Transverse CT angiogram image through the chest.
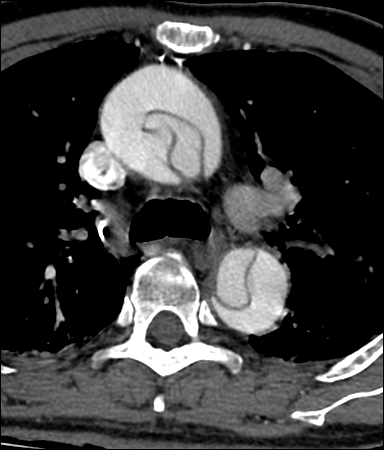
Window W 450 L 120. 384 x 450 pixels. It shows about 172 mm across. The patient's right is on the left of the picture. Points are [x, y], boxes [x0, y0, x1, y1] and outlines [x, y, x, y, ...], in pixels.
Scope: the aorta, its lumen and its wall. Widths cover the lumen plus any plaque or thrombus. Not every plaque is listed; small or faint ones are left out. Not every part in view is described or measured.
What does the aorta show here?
Ascending aorta [101, 66, 219, 182]: aneurysm with dissection, 56 x 48 mm. True lumen: outline [152, 114, 173, 117, 197, 131, 200, 141, 200, 149, 197, 150, 197, 173, 186, 176, 173, 164, 171, 155, 176, 147, 177, 134, 170, 127, 147, 128, 144, 120], on the left posterior side. False lumen: [144, 93], nearly circumferential, near 260 HU.
Descending aorta [213, 249, 285, 332]: dissected, with a true and a false lumen, measuring 38 by 32 mm. True lumen: outline [236, 249, 254, 251, 243, 272, 246, 302, 239, 306, 226, 303, 218, 295, 218, 274, 222, 261], along the right anterior wall, near 230 HU. False lumen: outline [259, 251, 269, 254, 284, 270, 282, 310, 275, 312, 277, 316, 269, 327, 257, 332, 246, 332, 230, 326, 219, 315, 215, 303, 230, 311, 240, 311, 253, 303, 248, 276], on the left posterior side, near 250 HU.
Stanford type A dissection, since it involves the ascending aorta.